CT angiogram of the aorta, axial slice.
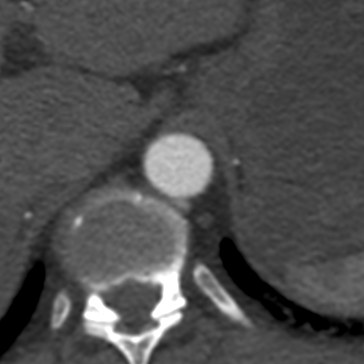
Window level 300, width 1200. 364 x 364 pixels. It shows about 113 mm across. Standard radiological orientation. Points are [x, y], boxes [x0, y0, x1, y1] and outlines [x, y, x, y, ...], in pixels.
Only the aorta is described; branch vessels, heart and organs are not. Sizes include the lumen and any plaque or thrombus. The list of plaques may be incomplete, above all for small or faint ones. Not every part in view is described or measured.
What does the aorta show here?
Aorta: outline [165, 133, 188, 133, 213, 158, 210, 180, 184, 202, 173, 202, 160, 193, 144, 173, 144, 154, 149, 144]
- finding: normal
- size: measuring 22 by 20 mm
- patent lumen: about 570 HU